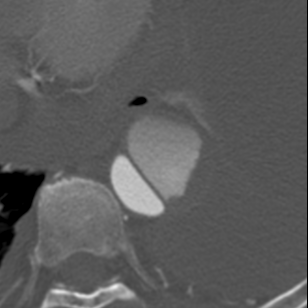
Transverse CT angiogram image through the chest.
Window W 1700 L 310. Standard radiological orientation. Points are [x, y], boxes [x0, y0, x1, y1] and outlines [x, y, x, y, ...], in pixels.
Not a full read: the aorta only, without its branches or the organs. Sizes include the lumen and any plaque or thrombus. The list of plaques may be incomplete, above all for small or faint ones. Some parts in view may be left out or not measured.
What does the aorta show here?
Descending thoracic aorta: [110, 111, 208, 215]
- finding: dissection
- true lumen: outline [118, 154, 123, 154, 131, 162, 163, 201, 164, 208, 159, 215, 144, 215, 131, 210, 119, 198, 110, 176, 112, 162], along the right posterior wall, about 720 HU
- false lumen: outline [146, 117, 159, 117, 161, 121, 163, 119, 171, 125, 187, 128, 200, 139, 199, 156, 189, 172, 181, 195, 164, 198, 145, 177, 128, 151, 128, 133], near 360 HU
- non-calcified wall material: [124, 146], on the right anterior side; [174, 118], on the anterior side; [197, 181], on the left posterior side